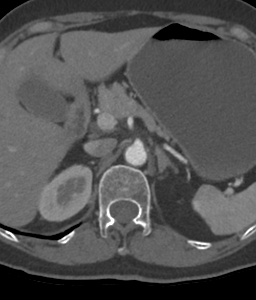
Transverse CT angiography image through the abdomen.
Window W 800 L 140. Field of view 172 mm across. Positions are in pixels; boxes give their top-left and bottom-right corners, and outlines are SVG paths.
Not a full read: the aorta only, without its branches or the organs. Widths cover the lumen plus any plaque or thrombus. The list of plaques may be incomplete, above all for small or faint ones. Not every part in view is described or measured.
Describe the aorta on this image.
Abdominal aorta outline M135 141H140L142 143L146 153V158L141 164H132L128 162L125 157L126 150Z: normal, about 15 mm across. Lumen: near 340 HU.